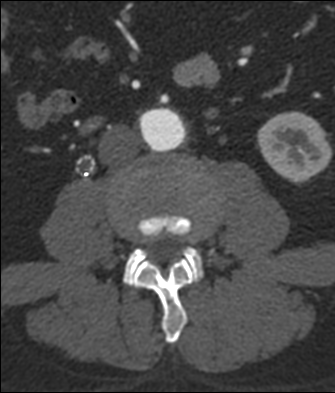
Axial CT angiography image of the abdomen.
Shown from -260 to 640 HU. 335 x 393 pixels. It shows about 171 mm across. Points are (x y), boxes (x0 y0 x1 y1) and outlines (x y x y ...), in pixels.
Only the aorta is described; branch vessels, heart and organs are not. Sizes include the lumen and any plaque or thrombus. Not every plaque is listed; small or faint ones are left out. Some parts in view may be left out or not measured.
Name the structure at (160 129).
Patent lumen of the abdominal aorta.
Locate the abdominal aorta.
(136 110 184 150).
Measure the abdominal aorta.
Measuring 25 by 21 mm.
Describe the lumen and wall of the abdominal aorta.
Patent lumen: about 450 HU. Non-calcified wall material: outline (138 122 149 148 145 147 136 135 136 123), along the right wall, near 40 HU.
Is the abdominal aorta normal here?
Single lumen, without aneurysm or stenosis.